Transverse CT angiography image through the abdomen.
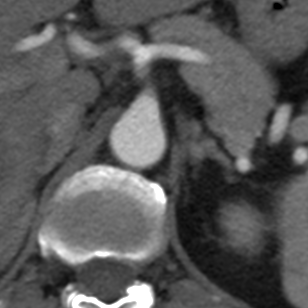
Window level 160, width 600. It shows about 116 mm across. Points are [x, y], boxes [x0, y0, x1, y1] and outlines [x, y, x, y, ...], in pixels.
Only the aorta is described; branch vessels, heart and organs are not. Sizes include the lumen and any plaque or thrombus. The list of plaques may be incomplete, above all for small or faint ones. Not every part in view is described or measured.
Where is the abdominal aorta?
[112, 107, 163, 165].
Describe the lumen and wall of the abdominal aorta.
Lumen: about 290 HU.
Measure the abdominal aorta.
Diameter about 21 mm.
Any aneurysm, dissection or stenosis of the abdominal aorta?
No aneurysm, dissection or stenosis.